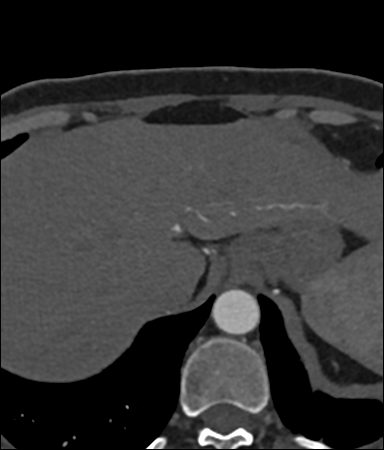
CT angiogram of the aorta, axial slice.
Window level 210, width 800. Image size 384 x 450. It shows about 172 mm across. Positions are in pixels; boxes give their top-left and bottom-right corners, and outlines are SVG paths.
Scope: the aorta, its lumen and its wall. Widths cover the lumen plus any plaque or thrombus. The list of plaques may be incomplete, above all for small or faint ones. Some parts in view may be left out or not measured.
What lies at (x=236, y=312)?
Contrast-filled lumen of the aorta.
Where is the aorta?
Outline M230 291L248 294L257 308V320L245 332H228L220 327L215 319V304L218 298Z.
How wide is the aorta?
Diameter about 19 mm.
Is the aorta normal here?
Not aneurysmal, dissected or narrowed.
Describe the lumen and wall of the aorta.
Contrast-filled lumen: near 320 HU.